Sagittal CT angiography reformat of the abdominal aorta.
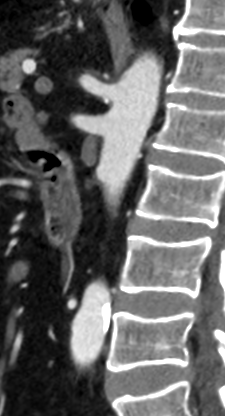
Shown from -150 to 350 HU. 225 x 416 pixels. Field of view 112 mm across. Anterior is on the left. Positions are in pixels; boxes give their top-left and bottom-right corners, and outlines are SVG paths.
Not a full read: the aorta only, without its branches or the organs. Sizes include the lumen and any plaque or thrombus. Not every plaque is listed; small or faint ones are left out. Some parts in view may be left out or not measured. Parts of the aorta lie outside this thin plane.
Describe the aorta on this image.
Aorta from the diaphragm to the abdominal part outline M138 59H153L159 69L155 109L138 147L137 158L131 165L121 191L114 198H109L106 182L102 181L97 172L105 145V137L100 133L102 117L113 107V103L103 95V89L118 84Z: not aneurysmal, dissected or narrowed, greatest width here about 22 mm.
Abdominal aorta x1=71 y1=280 x2=110 y2=363: no aneurysm, dissection or stenosis, up to about 16 mm wide on this picture. Contrast-filled lumen: outline M97 296L99 297L97 302L102 305L101 324L105 333L94 358L80 363L72 352V326L82 307L83 300L86 297L95 298Z, about 280 HU. Calcified plaque: (x=106, y=321).